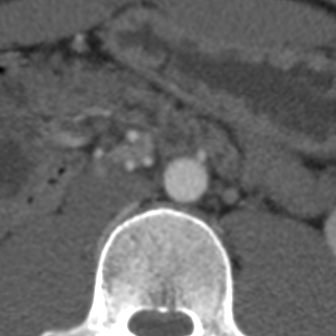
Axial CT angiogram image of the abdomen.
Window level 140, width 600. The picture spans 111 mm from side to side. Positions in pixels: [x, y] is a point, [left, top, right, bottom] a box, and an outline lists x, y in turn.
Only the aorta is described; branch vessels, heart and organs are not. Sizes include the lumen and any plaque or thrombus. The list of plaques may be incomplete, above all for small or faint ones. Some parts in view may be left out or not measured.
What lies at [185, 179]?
Contrast-filled lumen of the abdominal aorta.
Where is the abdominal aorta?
[165, 159, 206, 200].
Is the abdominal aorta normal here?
Normal.
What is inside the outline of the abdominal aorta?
Contrast-filled lumen: near 240 HU.
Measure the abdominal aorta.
Diameter about 14 mm.